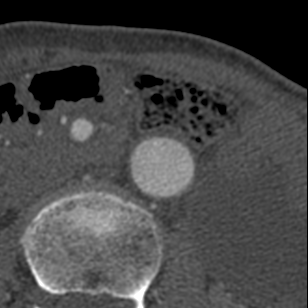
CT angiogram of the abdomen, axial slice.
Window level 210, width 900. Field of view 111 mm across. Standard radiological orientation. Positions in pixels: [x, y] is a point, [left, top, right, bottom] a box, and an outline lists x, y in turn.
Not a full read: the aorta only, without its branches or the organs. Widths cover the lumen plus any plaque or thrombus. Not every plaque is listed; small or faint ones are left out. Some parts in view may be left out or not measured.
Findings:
Abdominal aorta [131, 137, 193, 195]: single lumen, without aneurysm or stenosis, diameter about 22 mm.
Conclusion:
No aneurysm, dissection or stenosis here.